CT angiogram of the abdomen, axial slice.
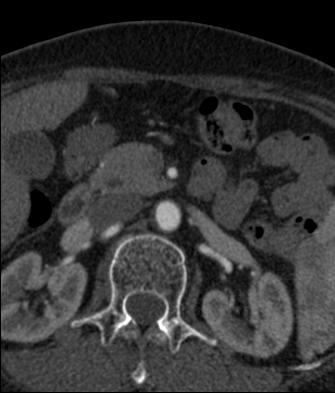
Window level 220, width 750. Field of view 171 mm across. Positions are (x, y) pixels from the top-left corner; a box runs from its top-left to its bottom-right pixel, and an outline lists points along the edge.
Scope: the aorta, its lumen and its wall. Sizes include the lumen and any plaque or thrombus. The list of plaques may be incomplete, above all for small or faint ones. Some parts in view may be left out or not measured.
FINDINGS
Abdominal aorta (152, 202)-(178, 230): not aneurysmal, dissected or narrowed, diameter about 14 mm. Patent lumen: about 350 HU.
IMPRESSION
No aneurysm, dissection or stenosis here.